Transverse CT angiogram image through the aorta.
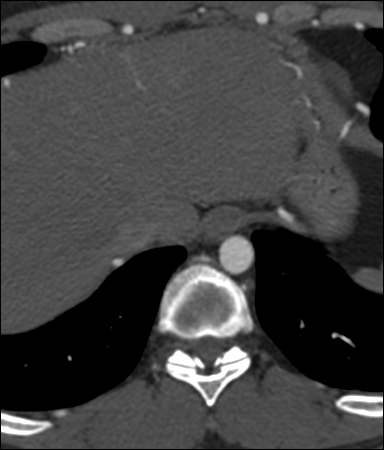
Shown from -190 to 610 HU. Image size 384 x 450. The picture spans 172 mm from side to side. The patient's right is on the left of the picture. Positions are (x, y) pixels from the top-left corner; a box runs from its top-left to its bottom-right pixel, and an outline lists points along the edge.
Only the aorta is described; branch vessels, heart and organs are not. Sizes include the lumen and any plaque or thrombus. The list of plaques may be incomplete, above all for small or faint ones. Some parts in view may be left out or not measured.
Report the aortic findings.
[{"segment": "aorta", "location": "outline (229, 239) (242, 239) (251, 249) (251, 258) (242, 270) (229, 270) (222, 263) (221, 249)", "finding": "not aneurysmal, dissected or narrowed", "size": "15 x 14 mm", "lumen": "near 340 HU"}]